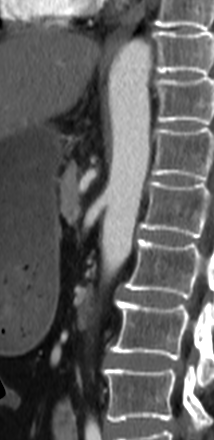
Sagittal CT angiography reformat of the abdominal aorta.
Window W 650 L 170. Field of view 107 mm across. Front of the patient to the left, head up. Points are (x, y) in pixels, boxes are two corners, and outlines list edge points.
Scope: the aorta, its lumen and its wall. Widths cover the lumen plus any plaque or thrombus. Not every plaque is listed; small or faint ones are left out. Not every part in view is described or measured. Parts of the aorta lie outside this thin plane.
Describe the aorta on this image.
Aorta from the diaphragm to the abdominal part (103, 40)-(151, 271): not aneurysmal, dissected or narrowed, up to about 20 mm wide on this picture.